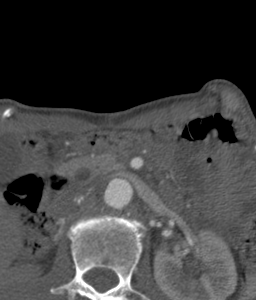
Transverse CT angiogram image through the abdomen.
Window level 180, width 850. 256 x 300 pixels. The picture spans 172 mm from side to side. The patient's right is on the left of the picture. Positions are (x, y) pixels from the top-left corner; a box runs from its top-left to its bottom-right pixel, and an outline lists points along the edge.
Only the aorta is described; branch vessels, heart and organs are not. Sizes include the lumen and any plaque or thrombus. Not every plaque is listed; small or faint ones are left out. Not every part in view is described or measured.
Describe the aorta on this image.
Abdominal aorta: (105, 179)-(131, 207)
- finding: single lumen, without aneurysm or stenosis
- size: 20 x 18 mm